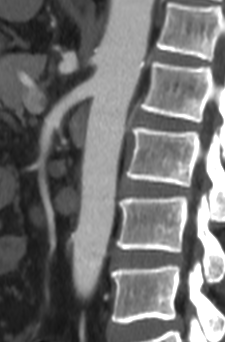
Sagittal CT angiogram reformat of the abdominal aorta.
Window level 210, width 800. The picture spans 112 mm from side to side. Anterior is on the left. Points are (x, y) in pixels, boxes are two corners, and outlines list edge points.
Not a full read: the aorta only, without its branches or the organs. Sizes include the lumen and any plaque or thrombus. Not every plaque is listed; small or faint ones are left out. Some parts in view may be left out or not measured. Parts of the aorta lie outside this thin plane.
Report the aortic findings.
Aorta from the descending thoracic part to the abdominal part outline (113, 0) (152, 0) (142, 55) (145, 63) (139, 70) (124, 114) (125, 128) (115, 160) (114, 196) (105, 250) (93, 285) (90, 289) (79, 289) (74, 247) (83, 210) (88, 120) (95, 98) (92, 92) (100, 49) (108, 33): not aneurysmal, dissected or narrowed, greatest width here about 22 mm. Calcified plaque: (142, 64).